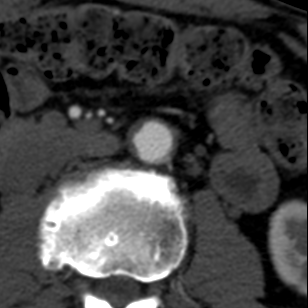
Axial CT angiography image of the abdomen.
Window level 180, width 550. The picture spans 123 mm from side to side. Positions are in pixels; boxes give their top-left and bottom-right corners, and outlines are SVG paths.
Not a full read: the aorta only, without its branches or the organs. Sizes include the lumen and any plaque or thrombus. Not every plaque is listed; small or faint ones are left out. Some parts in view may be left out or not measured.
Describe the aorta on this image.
Abdominal aorta x1=127 y1=117 x2=175 y2=164: not aneurysmal, dissected or narrowed, 20 x 19 mm. Patent lumen: (x=153, y=142). Non-calcified wall material: (x=134, y=129), along the right anterior wall, about 50 HU.